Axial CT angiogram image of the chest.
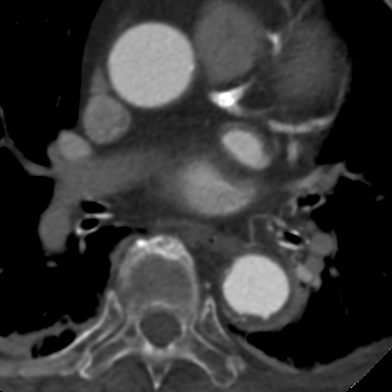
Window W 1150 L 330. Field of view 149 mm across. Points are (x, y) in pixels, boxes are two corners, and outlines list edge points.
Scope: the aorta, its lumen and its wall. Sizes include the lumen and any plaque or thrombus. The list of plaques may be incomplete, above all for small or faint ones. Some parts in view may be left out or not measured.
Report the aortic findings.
Ascending aorta: (99, 23)-(193, 106)
- finding: single lumen, without aneurysm or stenosis
- size: about 34 mm across
Descending aorta: (222, 255)-(297, 330)
- finding: not aneurysmal, dissected or narrowed
- size: about 29 mm across
- patent lumen: outline (242, 255) (262, 257) (267, 262) (267, 271) (275, 263) (288, 278) (290, 291) (285, 303) (266, 320) (259, 315) (240, 315) (228, 305) (222, 294) (224, 278) (229, 275) (233, 277) (233, 262)
- non-calcified plaque or thrombus: (256, 324), on the posterior side, near 80 HU